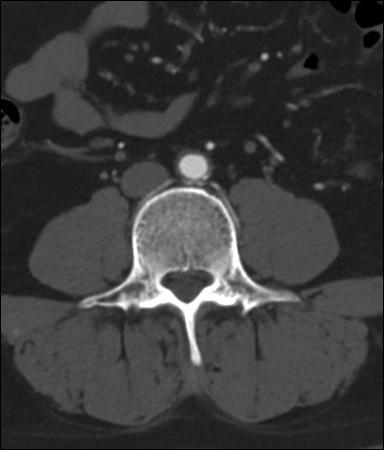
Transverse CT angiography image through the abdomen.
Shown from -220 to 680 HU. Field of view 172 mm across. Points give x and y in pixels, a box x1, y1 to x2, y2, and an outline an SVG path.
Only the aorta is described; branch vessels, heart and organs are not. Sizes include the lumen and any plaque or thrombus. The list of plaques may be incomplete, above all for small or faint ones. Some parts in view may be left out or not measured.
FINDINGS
Abdominal aorta x1=174 y1=149 x2=212 y2=185: single lumen, without aneurysm or stenosis, 18 x 16 mm. Contrast-filled lumen: outline M186 155H200L206 159L205 178L189 179L180 171V159Z, near 450 HU.
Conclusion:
No aneurysm, dissection or stenosis here.